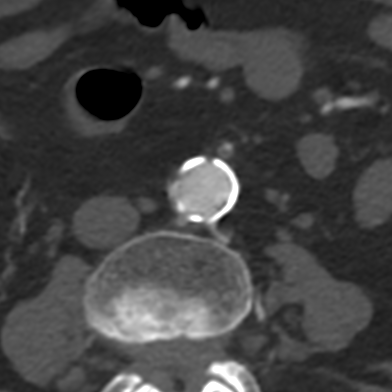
Transverse CT angiography image through the abdomen.
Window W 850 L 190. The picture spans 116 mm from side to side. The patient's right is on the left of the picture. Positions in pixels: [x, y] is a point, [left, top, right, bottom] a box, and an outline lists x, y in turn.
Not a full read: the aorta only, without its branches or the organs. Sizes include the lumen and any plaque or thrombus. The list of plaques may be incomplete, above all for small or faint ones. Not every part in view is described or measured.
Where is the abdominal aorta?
Outline [191, 154, 218, 156, 237, 175, 239, 196, 216, 221, 189, 221, 170, 200, 170, 177].
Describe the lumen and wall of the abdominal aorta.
Contrast-filled lumen: outline [200, 163, 218, 167, 230, 184, 223, 202, 212, 213, 191, 212, 179, 193, 179, 173], about 320 HU. Wall calcification: [191, 163].
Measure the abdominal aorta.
21 x 20 mm.
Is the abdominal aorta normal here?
Single lumen, without aneurysm or stenosis.